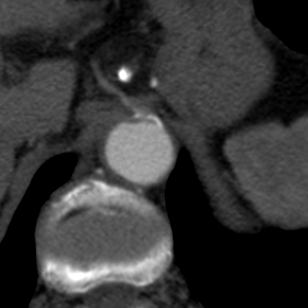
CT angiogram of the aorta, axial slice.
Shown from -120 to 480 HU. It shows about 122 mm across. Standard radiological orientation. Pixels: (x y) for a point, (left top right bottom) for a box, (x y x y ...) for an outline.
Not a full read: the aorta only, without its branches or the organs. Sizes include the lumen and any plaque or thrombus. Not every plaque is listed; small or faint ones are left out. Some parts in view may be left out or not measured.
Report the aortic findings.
Aorta: outline (136 111 146 113 166 133 170 142 170 162 165 171 151 181 119 178 101 160 103 133 115 121 123 120)
- finding: single lumen, without aneurysm or stenosis
- size: diameter about 28 mm
- contrast-filled lumen: near 250 HU
- non-calcified plaque or thrombus: (106 135), along the right wall